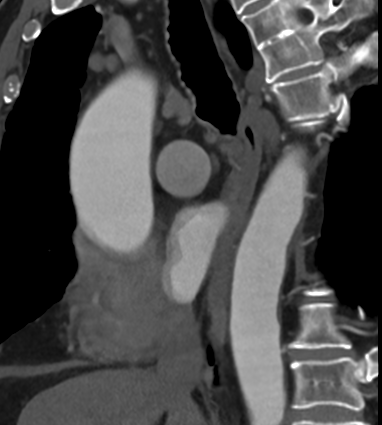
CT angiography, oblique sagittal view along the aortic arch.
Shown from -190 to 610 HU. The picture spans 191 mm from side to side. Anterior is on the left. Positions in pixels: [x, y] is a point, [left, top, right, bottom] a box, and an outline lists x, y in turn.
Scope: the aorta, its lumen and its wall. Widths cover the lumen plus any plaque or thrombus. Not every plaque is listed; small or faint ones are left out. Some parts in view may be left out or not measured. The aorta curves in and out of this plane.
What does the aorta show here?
[{"segment": "ascending aorta", "location": "[71, 73, 153, 239]", "finding": "borderline calibre; not dissected or narrowed", "size": "greatest width here about 38 mm"},
{"segment": "aorta from the descending thoracic part to the diaphragm", "location": "outline [294, 153, 296, 163, 303, 171, 306, 198, 301, 200, 305, 211, 300, 231, 291, 234, 284, 246, 285, 258, 276, 295, 283, 412, 278, 424, 252, 424, 252, 410, 241, 385, 230, 327, 235, 264, 263, 188, 283, 160]", "finding": "single lumen, without aneurysm or stenosis", "size": "up to about 24 mm wide on this picture", "non-calcified plaque or thrombus": "outline [301, 214, 304, 215, 304, 220, 300, 231, 294, 233, 293, 229]"}]